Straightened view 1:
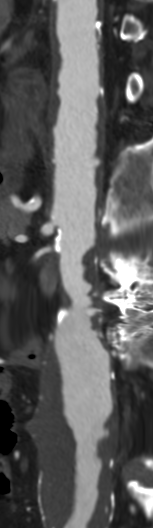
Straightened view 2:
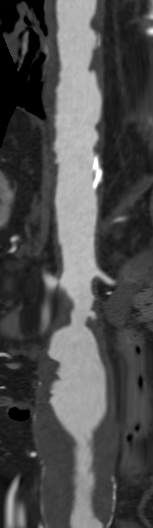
Straightened (curved planar) CT angiography reformats of the aorta in two planes at right angles.
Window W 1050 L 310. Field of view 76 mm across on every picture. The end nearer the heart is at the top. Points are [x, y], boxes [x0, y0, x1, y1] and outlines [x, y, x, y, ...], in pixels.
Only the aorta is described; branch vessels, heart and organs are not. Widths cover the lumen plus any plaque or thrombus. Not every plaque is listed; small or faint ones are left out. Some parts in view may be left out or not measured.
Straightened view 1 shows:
Aorta from the descending thoracic part to the abdominal part: outline [48, 0, 102, 0, 104, 11, 100, 63, 104, 112, 99, 133, 104, 175, 99, 221, 94, 228, 98, 280, 92, 295, 69, 300, 57, 281, 52, 245, 57, 230, 49, 217, 53, 206, 48, 159, 53, 61, 49, 40, 52, 2]
- finding: mildly dilated in the abdominal part
- size: greatest width here about 26 mm
- lumen: outline [55, 0, 95, 0, 97, 8, 93, 26, 102, 93, 95, 101, 94, 240, 80, 262, 82, 277, 91, 287, 79, 298, 68, 294, 63, 285, 58, 253, 62, 229, 51, 214, 62, 65], near 530 HU
- non-calcified wall material: [55, 99]; [90, 275]; [98, 168]
- calcified plaque: [58, 238]; [98, 24]
Abdominal aorta: outline [61, 291, 69, 301, 93, 296, 104, 345, 112, 349, 121, 443, 110, 452, 114, 505, 108, 527, 44, 527, 37, 518, 42, 455, 30, 425, 40, 408, 39, 370, 49, 351, 50, 325, 64, 305]
- finding: aneurysmal
- size: up to about 41 mm wide on this picture
- lumen: [85, 377], near 460 HU
- non-calcified wall material: outline [52, 342, 62, 376, 64, 415, 76, 440, 75, 508, 64, 527, 45, 525, 41, 503, 45, 487, 44, 468, 40, 463, 42, 455, 37, 454, 38, 438, 32, 432, 35, 411, 40, 408, 42, 397, 43, 361]; outline [95, 313, 100, 314, 96, 324, 101, 328, 96, 331, 91, 328, 92, 324, 89, 319]; outline [112, 410, 118, 420, 121, 443, 113, 447, 107, 460, 108, 468, 113, 470, 113, 482, 108, 493, 110, 503, 105, 502, 103, 509, 111, 512, 106, 526, 86, 527, 98, 495, 100, 460, 95, 455, 96, 444, 98, 439, 107, 435, 103, 424]
- calcified plaque: [60, 316]
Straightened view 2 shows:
Aorta from the descending thoracic part to the abdominal part: outline [51, 0, 100, 0, 103, 9, 95, 300, 76, 298, 56, 279, 59, 225, 45, 101, 53, 64]
- finding: mild dilatation in the abdominal part
- size: up to about 26 mm wide on this picture
- lumen: [76, 132]
- non-calcified wall material: [53, 84]; [96, 22]
- calcified plaque: [95, 165]
Abdominal aorta: outline [59, 287, 76, 299, 95, 301, 97, 330, 106, 337, 103, 367, 112, 373, 118, 422, 118, 450, 109, 465, 115, 503, 107, 527, 46, 527, 41, 518, 43, 467, 32, 434, 40, 389, 35, 374, 53, 330, 45, 334, 62, 305]
- finding: aneurysmal dilatation
- size: up to about 40 mm wide on this picture
- lumen: [79, 396]
- non-calcified wall material: [59, 462]; [103, 443]
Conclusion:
Mild dilatation of the abdominal aorta. Aneurysm of the abdominal aorta. Calcified plaque and non-calcified plaque or thrombus.